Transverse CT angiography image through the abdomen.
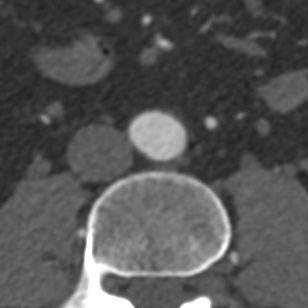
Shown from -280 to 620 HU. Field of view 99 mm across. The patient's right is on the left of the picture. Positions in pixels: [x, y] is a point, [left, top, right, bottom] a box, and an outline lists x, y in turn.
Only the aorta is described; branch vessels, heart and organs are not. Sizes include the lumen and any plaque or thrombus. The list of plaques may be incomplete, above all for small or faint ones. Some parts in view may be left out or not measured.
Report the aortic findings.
Abdominal aorta [130, 112, 183, 159]: single lumen, without aneurysm or stenosis, about 14 mm wide, cut at a slant.